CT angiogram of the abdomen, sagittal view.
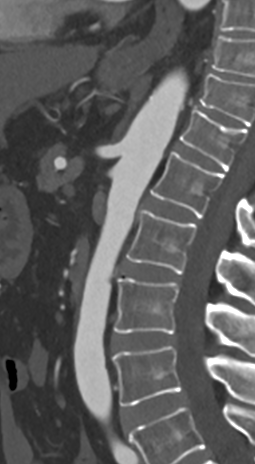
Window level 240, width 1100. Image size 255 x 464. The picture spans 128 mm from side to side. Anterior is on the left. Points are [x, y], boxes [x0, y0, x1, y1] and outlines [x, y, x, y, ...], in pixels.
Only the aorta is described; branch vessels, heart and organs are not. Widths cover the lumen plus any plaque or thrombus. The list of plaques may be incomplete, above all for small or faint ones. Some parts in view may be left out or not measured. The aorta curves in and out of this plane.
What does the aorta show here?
[{"segment": "aorta from the diaphragm to the abdominal part", "location": "outline [171, 76, 182, 76, 186, 84, 182, 114, 138, 198, 107, 280, 100, 345, 110, 404, 107, 417, 99, 417, 77, 378, 76, 315, 107, 218, 111, 172, 122, 157, 113, 148, 150, 94]", "finding": "no aneurysm, dissection or stenosis", "size": "greatest width here about 20 mm"}]